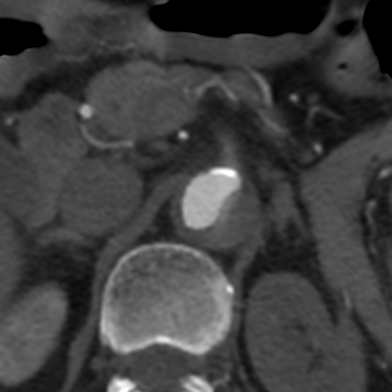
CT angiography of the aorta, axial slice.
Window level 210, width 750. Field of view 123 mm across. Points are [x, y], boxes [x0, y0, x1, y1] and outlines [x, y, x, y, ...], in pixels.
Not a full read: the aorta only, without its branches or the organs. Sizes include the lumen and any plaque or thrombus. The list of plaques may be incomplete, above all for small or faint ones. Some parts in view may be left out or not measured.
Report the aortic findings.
Aorta [178, 166, 256, 246]: dissection, with two lumens, 26 x 25 mm. True lumen: [203, 200], on the right anterior side, about 340 HU. False lumen: [236, 218], along the left posterior wall, about 70 HU.